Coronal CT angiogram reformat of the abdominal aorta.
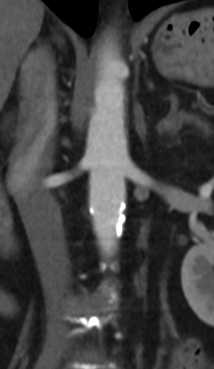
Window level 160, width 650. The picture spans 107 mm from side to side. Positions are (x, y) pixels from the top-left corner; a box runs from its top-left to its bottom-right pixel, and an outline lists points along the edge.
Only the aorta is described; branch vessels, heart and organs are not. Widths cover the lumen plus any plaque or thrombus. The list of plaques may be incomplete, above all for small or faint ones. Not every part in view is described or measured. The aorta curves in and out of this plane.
Aorta:
Aorta from the diaphragm to the abdominal part (86, 59)-(128, 248): no aneurysm, dissection or stenosis, up to about 20 mm wide on this picture. Calcified plaque: (122, 206); (122, 218).
Conclusion:
No aneurysm, dissection or stenosis here. Atherosclerosis, with calcified plaque.